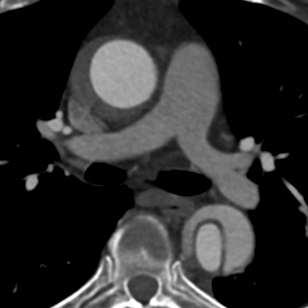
CT angiogram of the chest, axial slice.
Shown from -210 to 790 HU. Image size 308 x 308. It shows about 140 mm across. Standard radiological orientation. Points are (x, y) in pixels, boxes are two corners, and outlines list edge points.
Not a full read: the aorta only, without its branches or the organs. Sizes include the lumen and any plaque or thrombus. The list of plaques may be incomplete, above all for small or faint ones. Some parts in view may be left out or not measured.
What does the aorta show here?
Descending aorta outline (209, 205) (227, 205) (235, 208) (248, 221) (251, 230) (251, 254) (242, 266) (236, 267) (231, 272) (220, 269) (206, 270) (188, 250) (184, 227) (199, 209): dissection, with two lumens, measuring 32 by 30 mm. True lumen: outline (203, 224) (208, 227) (216, 226) (224, 234) (224, 248) (221, 250) (220, 264) (215, 270) (206, 270) (196, 257) (197, 233) (203, 232), on the right posterior side. False lumen: (238, 240), on the left side, about 330 HU.